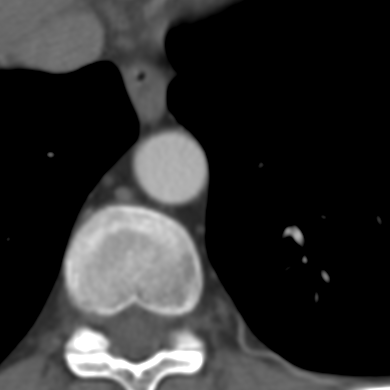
Axial CT angiogram image of the chest.
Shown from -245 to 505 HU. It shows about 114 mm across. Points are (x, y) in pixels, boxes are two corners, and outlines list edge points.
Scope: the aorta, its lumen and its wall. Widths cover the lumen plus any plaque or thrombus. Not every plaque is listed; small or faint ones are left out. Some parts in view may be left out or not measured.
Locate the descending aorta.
Outline (163, 135) (184, 137) (203, 158) (201, 184) (179, 201) (154, 196) (137, 170) (140, 151).
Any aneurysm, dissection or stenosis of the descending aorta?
Normal.
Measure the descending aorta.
Diameter about 19 mm.
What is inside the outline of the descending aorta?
Contrast-filled lumen: about 270 HU.